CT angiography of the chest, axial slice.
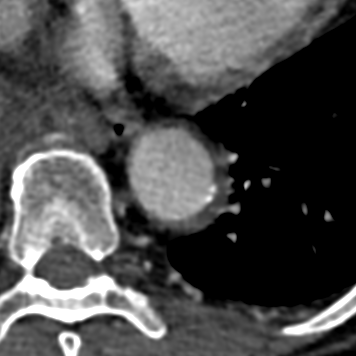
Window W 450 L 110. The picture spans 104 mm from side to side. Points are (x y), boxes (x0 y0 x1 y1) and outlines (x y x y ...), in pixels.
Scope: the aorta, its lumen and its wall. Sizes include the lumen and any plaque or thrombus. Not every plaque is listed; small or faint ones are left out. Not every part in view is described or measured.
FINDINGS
Descending aorta outline (166 131 176 131 185 140 192 140 209 162 213 201 199 215 178 220 159 217 138 198 131 184 131 160 138 143 150 133): no aneurysm, dissection or stenosis, 27 x 23 mm.
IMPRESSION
No aneurysm, dissection or stenosis here.